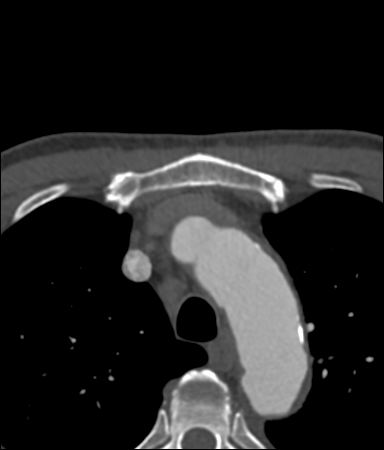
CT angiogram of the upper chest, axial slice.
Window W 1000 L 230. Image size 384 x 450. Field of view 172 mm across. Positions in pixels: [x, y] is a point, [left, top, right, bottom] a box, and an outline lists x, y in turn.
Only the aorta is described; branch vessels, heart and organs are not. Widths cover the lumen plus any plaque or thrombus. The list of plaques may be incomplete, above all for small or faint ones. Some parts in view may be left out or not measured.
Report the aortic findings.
Aortic arch: outline [203, 222, 234, 228, 257, 239, 261, 249, 278, 266, 296, 300, 297, 313, 303, 322, 306, 370, 285, 413, 261, 414, 254, 409, 243, 389, 245, 368, 225, 309, 198, 281, 194, 266, 179, 260, 171, 251, 174, 236]
- finding: single lumen, without aneurysm or stenosis
- size: cut lengthwise, about 31 mm wide
- lumen: near 390 HU
- wall calcification: [300, 331]